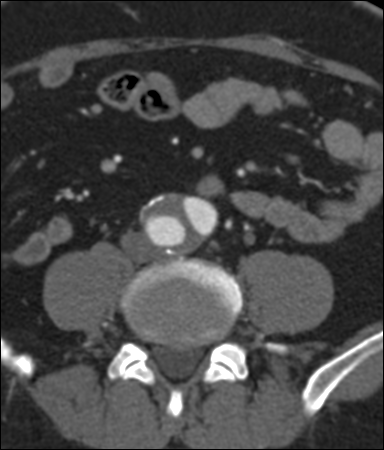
CT angiogram of the abdomen, axial slice.
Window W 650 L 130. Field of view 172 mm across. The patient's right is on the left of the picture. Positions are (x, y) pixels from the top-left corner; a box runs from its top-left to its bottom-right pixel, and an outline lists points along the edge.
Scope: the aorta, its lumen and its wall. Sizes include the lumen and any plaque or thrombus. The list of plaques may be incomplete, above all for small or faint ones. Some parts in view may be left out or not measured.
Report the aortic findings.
Abdominal aorta: outline (168, 194) (181, 194) (203, 201) (215, 213) (212, 227) (191, 249) (180, 254) (168, 254) (157, 249) (146, 236) (141, 221) (143, 207) (155, 198)
- finding: dissected and aneurysmal
- size: measuring 32 by 27 mm
- true lumen: outline (188, 198) (203, 201) (215, 213) (215, 217) (210, 218) (213, 224) (206, 233) (201, 233) (192, 222) (185, 205), on the left side, about 300 HU
- false lumen: (165, 231), on the right posterior side, near 300 HU
- non-calcified wall material: (163, 248), on the right posterior side; outline (169, 194) (187, 196) (183, 202) (185, 210) (194, 227) (202, 234) (200, 240) (187, 252) (174, 251) (171, 248) (171, 245) (179, 243) (184, 235) (183, 227) (174, 218) (160, 216) (146, 221) (149, 208) (165, 201)